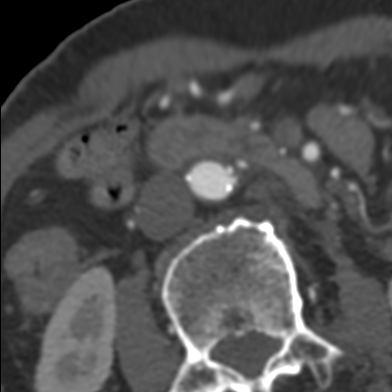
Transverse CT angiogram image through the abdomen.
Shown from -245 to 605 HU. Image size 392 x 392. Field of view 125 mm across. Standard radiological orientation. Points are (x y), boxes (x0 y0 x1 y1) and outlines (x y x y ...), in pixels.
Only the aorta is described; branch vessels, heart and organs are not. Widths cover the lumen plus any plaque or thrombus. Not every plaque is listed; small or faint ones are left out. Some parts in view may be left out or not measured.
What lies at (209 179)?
Contrast-filled lumen of the abdominal aorta.
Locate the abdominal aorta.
Outline (198 162 228 166 235 177 235 187 213 205 205 205 187 183 187 173).
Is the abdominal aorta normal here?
Not aneurysmal, dissected or narrowed.
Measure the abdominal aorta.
15 x 14 mm.
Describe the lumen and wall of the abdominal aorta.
Contrast-filled lumen: near 400 HU. Wall calcification: (228 187), along the left wall.